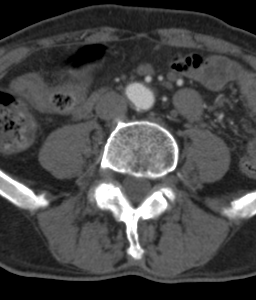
Transverse CT angiogram image through the abdomen.
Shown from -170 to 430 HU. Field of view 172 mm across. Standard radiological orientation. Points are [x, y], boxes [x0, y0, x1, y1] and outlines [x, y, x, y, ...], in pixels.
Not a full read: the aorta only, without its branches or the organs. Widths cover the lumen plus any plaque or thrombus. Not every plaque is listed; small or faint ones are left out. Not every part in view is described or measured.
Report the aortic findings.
Abdominal aorta outline [131, 82, 141, 83, 152, 93, 153, 101, 148, 108, 137, 110, 129, 104, 125, 96, 125, 88]: not aneurysmal, dissected or narrowed, short axis about 17 mm (oblique cut).